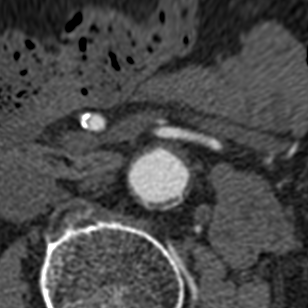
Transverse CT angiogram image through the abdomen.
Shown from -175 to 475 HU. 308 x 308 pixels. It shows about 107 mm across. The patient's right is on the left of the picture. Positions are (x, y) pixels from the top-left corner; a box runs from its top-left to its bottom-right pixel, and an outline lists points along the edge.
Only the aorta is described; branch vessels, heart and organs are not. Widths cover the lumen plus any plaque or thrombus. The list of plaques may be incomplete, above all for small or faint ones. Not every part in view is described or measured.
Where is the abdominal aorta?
(127, 144)-(191, 208).
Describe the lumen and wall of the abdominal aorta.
Contrast-filled lumen: outline (158, 148) (182, 162) (187, 169) (187, 179) (182, 195) (144, 202) (135, 193) (129, 173) (143, 155). Non-calcified plaque or thrombus: (166, 204), on the posterior side; (177, 152), along the left anterior wall.
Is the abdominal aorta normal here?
Not aneurysmal, dissected or narrowed.
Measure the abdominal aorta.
Measuring 24 by 22 mm.